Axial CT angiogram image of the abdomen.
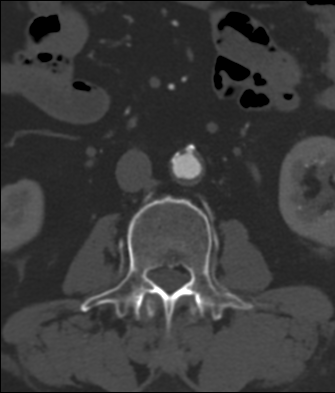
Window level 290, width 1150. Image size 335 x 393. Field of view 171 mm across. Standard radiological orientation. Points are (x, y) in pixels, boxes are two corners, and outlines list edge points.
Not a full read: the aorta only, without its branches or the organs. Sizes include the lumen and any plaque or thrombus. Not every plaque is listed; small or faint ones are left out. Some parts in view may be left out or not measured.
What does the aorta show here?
Abdominal aorta (169, 145)-(203, 182): no aneurysm, dissection or stenosis, measuring 19 by 18 mm. Contrast-filled lumen: outline (186, 152) (192, 152) (201, 164) (201, 172) (196, 177) (177, 177) (173, 172) (172, 164) (177, 161) (173, 156). Calcified plaque: (191, 147), on the anterior side.